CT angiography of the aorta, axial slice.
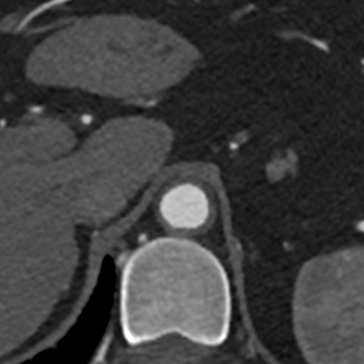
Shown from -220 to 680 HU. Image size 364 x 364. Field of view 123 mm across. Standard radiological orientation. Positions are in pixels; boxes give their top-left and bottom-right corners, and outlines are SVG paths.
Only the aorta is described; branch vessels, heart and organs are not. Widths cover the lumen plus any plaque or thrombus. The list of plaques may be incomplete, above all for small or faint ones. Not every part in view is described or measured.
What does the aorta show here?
Aorta: x1=162 y1=185 x2=207 y2=228
- finding: normal
- size: about 16 mm across
- lumen: about 450 HU